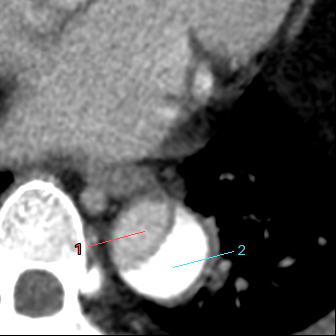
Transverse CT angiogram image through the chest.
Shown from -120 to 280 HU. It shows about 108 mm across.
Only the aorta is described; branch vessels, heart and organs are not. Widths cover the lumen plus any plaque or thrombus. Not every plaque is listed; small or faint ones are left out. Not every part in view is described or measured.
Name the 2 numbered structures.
1. True lumen of the descending aorta.
2. False lumen of the descending aorta.
Dissection of the descending aorta.